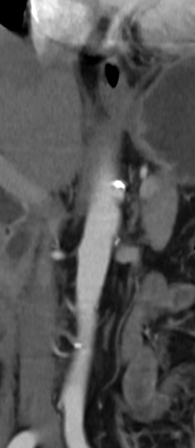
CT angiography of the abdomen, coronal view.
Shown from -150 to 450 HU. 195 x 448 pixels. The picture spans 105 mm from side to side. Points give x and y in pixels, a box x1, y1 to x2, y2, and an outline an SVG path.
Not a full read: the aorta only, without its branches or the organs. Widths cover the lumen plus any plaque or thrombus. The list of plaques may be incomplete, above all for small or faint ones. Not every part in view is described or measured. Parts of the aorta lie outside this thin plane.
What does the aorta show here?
Abdominal aorta: outline M105 165H109L107 168L113 172V177L123 183L115 199L118 222L111 236L97 306L93 309L94 324L84 372L82 405H64L63 395L78 354L74 344L80 335L78 248L95 193L96 176L100 167Z
- finding: not aneurysmal, dissected or narrowed
- size: cut off-center by this plane
- calcified plaque: (x=118, y=183)